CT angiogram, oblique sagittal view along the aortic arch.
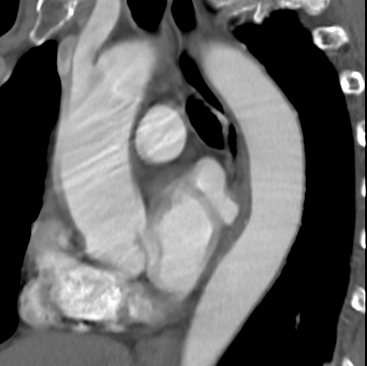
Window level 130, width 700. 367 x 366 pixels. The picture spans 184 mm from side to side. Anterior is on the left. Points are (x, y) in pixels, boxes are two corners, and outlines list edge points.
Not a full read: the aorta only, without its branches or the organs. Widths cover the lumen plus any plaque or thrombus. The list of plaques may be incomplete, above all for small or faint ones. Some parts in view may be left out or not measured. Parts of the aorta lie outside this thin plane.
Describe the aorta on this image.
[{"segment": "ascending aorta", "location": "(55, 42)-(153, 211)", "finding": "borderline calibre; not dissected or narrowed", "size": "up to about 36 mm wide on this picture"},
{"segment": "descending thoracic aorta", "location": "outline (217, 45) (250, 60) (279, 93) (300, 128) (301, 197) (296, 233) (278, 275) (250, 305) (210, 364) (183, 365) (201, 298) (235, 241) (239, 225) (252, 215) (252, 178) (243, 128) (206, 69) (207, 51)", "finding": "not aneurysmal, dissected or narrowed", "size": "greatest width here about 28 mm", "non-calcified wall material": "(240, 231); (247, 155)"}]